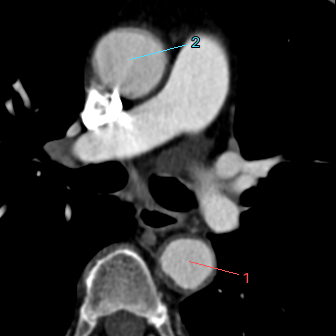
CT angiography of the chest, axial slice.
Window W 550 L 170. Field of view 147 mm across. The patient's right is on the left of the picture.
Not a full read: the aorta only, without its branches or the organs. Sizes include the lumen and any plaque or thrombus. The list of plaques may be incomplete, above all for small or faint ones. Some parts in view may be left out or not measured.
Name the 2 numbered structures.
1. Patent lumen of the descending aorta.
2. Patent lumen of the proximal ascending aorta.
No aneurysm, dissection or stenosis here. Atherosclerosis, with non-calcified plaque or thrombus.